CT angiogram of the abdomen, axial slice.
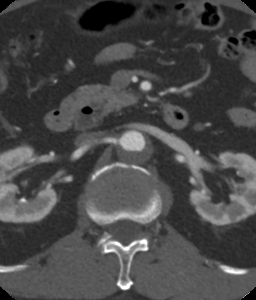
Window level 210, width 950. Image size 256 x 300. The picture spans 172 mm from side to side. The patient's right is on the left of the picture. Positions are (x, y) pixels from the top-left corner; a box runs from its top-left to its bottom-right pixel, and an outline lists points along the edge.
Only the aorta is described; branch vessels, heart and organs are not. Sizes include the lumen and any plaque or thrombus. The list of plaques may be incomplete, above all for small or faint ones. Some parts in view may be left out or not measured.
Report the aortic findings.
[{"segment": "abdominal aorta", "location": "(111, 130)-(152, 165)", "finding": "non-enhancing wall thickening beside a narrowed lumen", "size": "28 x 24 mm", "contrast-filled lumen": "outline (129, 131) (136, 131) (143, 137) (144, 146) (141, 150) (125, 149) (118, 141) (115, 143) (111, 141) (111, 138) (119, 139) (123, 134), on the anterior side, taking 40% of the vessel's area", "wall thickening": "(117, 136), on the right anterior side; outline (142, 132) (150, 138) (152, 143) (150, 158) (142, 165) (137, 165) (135, 163) (128, 165) (122, 162) (116, 153) (116, 143) (125, 150) (141, 151) (145, 146), on the left posterior side"}]